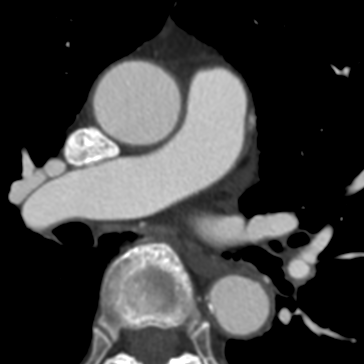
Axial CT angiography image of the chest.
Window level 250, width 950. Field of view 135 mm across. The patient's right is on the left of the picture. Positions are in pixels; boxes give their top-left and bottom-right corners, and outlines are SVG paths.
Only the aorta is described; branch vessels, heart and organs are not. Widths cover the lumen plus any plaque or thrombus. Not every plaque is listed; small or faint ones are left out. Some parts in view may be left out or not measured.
Findings:
Proximal ascending aorta outline M128 62L158 67L178 89L179 109L174 125L165 136L154 142H125L111 135L97 119L94 98L99 84L112 69Z: single lumen, without aneurysm or stenosis, diameter about 31 mm.
Descending thoracic aorta outline M231 273L254 274L268 286L273 296L271 320L254 337H226L209 320L206 296L220 278Z: not aneurysmal, dissected or narrowed, about 25 mm across. Contrast-filled lumen: outline M230 276L256 283L268 302L264 320L246 333H233L224 328L210 303L213 287Z, about 400 HU. Non-calcified plaque or thrombus: (x=270, y=314), along the left posterior wall. Wall calcification: (x=211, y=306), along the right wall.
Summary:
No aneurysm, dissection or stenosis here. Atherosclerosis, with calcified plaque and non-calcified plaque or thrombus.